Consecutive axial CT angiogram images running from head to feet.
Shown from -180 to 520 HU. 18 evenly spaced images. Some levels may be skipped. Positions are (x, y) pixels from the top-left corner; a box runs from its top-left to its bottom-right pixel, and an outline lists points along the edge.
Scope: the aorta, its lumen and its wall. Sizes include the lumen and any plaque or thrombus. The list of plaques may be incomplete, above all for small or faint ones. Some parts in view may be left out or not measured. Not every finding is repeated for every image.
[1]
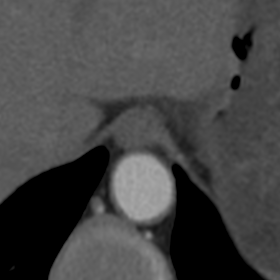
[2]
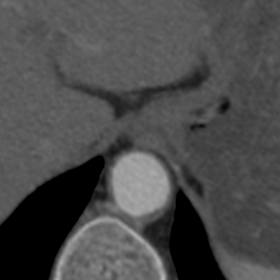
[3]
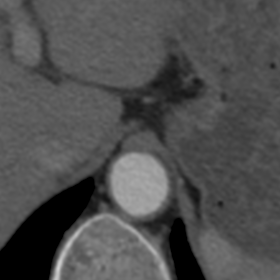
Image 2. Descending thoracic aorta (111, 153)-(168, 215): not aneurysmal, dissected or narrowed.
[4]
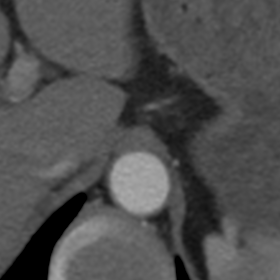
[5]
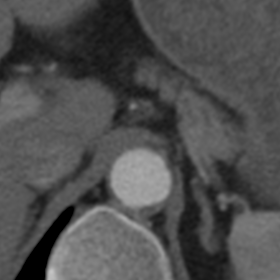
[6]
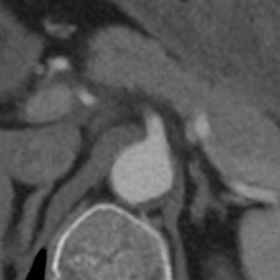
Image 6. Aorta (111, 130)-(173, 203): single lumen, without aneurysm or stenosis.
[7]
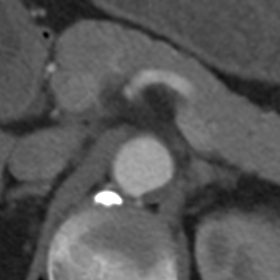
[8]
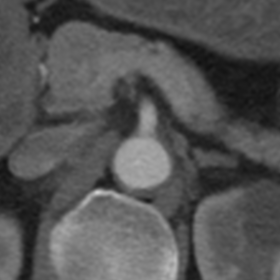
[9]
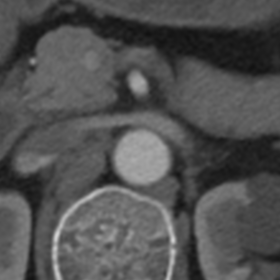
Image 8. Aorta (113, 130)-(171, 187): single lumen, without aneurysm or stenosis.
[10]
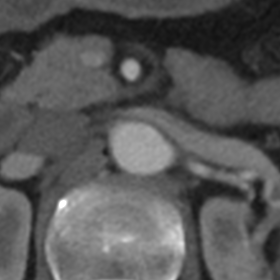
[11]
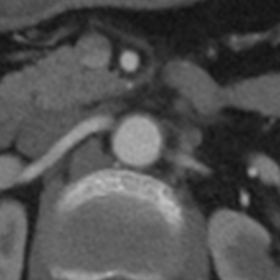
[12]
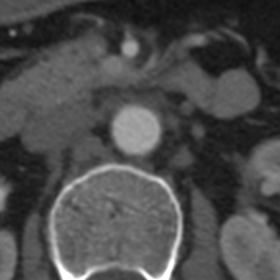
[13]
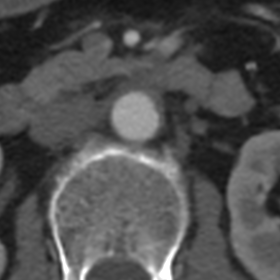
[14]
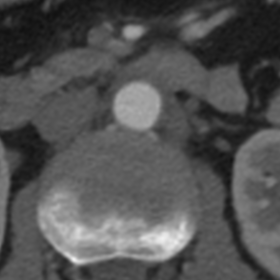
Image 10. Abdominal aorta (111, 122)-(173, 175): not aneurysmal, dissected or narrowed.
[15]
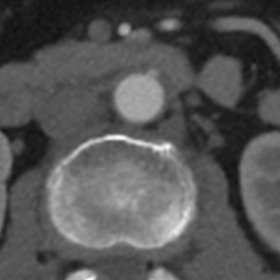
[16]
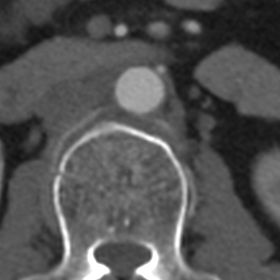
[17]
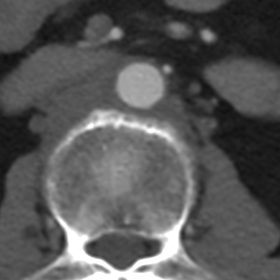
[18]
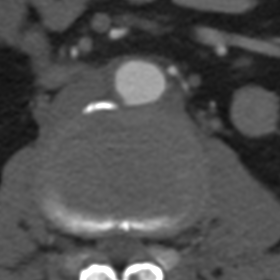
Image 15. Abdominal aorta (113, 74)-(163, 121): no aneurysm, dissection or stenosis.
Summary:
No aneurysm, dissection or stenosis on these images.